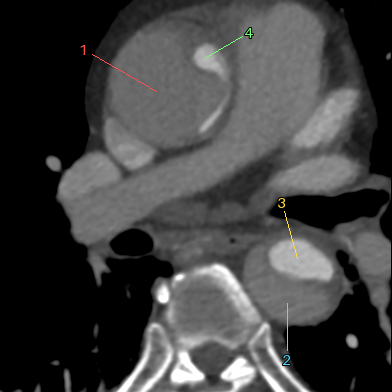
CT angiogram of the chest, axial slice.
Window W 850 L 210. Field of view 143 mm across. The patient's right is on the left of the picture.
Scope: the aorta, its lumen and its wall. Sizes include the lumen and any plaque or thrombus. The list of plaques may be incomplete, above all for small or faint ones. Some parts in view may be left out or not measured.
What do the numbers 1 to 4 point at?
1. False lumen of the ascending aorta.
2. False lumen of the descending aorta.
3. True lumen of the descending aorta.
4. True lumen of the ascending aorta.
Dissection of the ascending aorta and descending aorta. The ascending aorta is involved: Stanford type A.